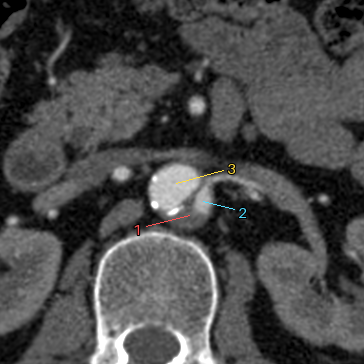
CT angiogram of the abdomen, axial slice.
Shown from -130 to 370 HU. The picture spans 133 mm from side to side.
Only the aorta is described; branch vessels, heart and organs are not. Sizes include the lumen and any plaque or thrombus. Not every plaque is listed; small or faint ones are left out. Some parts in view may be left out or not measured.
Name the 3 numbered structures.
1. Non-calcified plaque or thrombus in the abdominal aorta.
2. False lumen of the abdominal aorta.
3. True lumen of the abdominal aorta.
Dissection of the abdominal aorta. Aortic wall calcification.